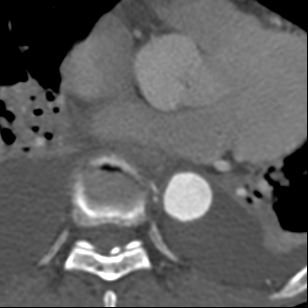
CT angiogram of the chest, axial slice.
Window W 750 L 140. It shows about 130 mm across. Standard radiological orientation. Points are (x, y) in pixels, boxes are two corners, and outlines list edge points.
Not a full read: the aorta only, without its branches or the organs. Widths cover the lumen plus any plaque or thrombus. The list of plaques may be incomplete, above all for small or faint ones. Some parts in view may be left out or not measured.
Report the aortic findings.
Descending thoracic aorta: (165, 173)-(210, 219)
- finding: no aneurysm, dissection or stenosis
- size: 20 x 19 mm
- lumen: near 380 HU